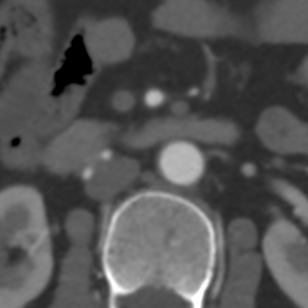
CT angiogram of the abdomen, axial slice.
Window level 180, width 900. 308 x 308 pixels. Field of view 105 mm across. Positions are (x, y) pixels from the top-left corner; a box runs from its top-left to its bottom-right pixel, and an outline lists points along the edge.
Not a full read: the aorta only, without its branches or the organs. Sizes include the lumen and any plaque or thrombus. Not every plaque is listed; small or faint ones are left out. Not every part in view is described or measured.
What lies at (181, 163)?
Lumen of the abdominal aorta.
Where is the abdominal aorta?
(162, 143)-(200, 183).
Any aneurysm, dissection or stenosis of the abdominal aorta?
Single lumen, without aneurysm or stenosis.
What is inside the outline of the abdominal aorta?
Lumen: near 360 HU.
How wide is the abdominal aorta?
Measuring 14 by 13 mm.